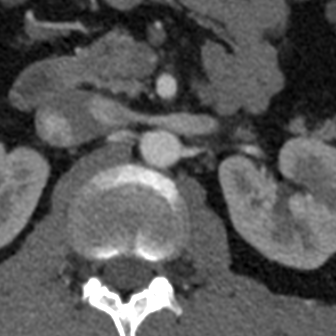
Axial CT angiography image of the abdomen.
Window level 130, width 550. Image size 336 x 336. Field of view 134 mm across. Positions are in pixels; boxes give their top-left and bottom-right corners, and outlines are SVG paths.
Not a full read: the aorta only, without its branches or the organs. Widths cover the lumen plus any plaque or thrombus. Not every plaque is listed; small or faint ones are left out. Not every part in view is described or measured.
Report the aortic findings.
[{"segment": "abdominal aorta", "location": "x1=142 y1=132 x2=178 y2=164", "finding": "unremarkable", "size": "15 x 13 mm", "contrast-filled lumen": "near 230 HU"}]